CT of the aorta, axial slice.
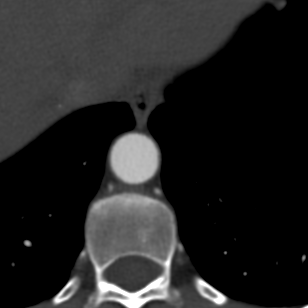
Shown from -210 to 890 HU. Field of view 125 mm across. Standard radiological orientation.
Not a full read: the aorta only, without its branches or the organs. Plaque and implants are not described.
Summary:
This is an arterial-phase CT angiogram. The aortic blood measures about 590 HU. No aneurysm or dissection.